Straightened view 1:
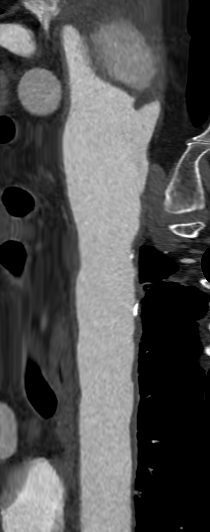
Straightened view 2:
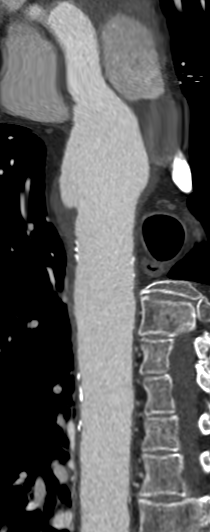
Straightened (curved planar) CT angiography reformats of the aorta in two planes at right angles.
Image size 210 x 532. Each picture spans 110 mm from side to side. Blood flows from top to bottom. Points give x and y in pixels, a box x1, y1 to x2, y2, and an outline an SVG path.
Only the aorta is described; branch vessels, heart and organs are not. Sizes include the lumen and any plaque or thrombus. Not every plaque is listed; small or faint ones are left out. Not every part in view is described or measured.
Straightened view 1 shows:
Ascending aorta x1=55 y1=0 x2=159 y2=210: dissection, greatest width here about 44 mm. True lumen: (x=103, y=147), near 430 HU. False lumen: outline M120 20L127 25L128 29L134 27L137 34L142 35L144 44L142 48L147 49L154 59L152 66L155 70L143 88L133 87L125 78L117 77L111 70H108V54L103 52L98 37L95 35L100 27Z, near 270 HU. Non-calcified wall material: (x=87, y=15).
Aorta from the arch to the descending thoracic part x1=72 y1=198 x2=141 y2=531: single lumen, without aneurysm or stenosis, greatest width here about 31 mm. Calcified plaque: (x=131, y=256); (x=135, y=312).
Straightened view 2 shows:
Ascending aorta outline M63 0H148L163 86L157 98L140 97L130 105L149 165L134 218L106 208L62 166L77 104L67 90L65 52L41 19L28 18L61 11Z: dissection, greatest width here about 47 mm. True lumen: (x=107, y=153). False lumen: (x=131, y=59), about 260 HU. Non-calcified wall material: (x=100, y=11).
Aorta from the arch to the descending thoracic part x1=59 y1=167 x2=135 y2=531: no aneurysm, dissection or stenosis, only partly in this plane. Calcified plaque: (x=76, y=249); (x=77, y=257); (x=81, y=397).
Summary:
Dissection of the ascending aorta. The ascending aorta is involved: Stanford type A. Calcified plaque.